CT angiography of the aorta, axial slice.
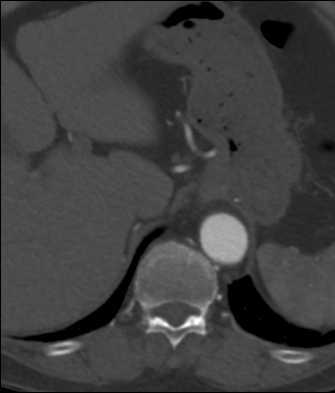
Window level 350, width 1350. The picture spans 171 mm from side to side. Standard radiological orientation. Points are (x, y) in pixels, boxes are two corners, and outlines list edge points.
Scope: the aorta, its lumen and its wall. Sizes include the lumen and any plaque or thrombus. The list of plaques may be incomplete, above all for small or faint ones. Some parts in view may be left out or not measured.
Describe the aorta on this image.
Aorta (200, 214)-(247, 264): no aneurysm, dissection or stenosis, diameter about 26 mm.